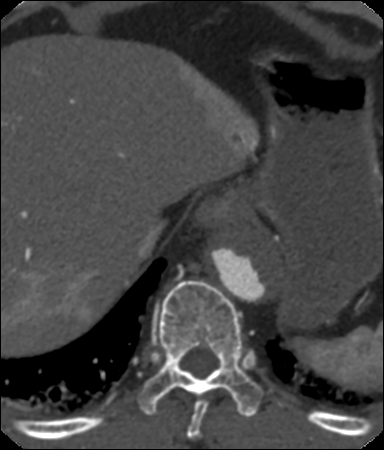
Axial CT angiogram image of the aorta.
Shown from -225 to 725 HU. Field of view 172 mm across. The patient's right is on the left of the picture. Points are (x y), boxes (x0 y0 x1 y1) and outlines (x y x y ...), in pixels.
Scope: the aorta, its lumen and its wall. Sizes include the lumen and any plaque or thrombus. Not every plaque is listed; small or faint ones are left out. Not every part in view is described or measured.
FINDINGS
Aorta outline (226 227 255 231 265 236 276 247 284 263 285 280 281 290 274 297 263 302 249 302 238 297 209 272 204 261 204 249 209 238 216 231): non-enhancing thickening of the wall that narrows the lumen, short axis about 29 mm (oblique cut). Lumen: outline (219 249 230 249 238 257 248 258 251 266 249 274 253 278 257 277 257 281 263 285 263 293 259 297 245 299 234 294 224 284 213 258 213 251), on the right posterior side, taking 35% of the vessel's area, near 400 HU. Wall thickening: (253 247), along the left anterior wall.
IMPRESSION
Non-enhancing wall thickening of the aorta.